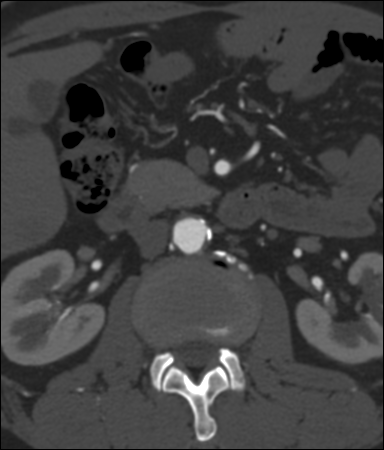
Transverse CT angiogram image through the abdomen.
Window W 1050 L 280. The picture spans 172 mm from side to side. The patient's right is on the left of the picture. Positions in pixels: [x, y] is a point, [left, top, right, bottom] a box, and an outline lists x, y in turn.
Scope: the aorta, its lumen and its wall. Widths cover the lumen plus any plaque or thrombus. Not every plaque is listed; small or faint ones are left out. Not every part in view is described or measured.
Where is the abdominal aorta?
[173, 212, 212, 252].
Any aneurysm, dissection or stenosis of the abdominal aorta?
Not aneurysmal, dissected or narrowed.
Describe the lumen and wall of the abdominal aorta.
Patent lumen: outline [186, 218, 195, 219, 203, 227, 204, 241, 196, 252, 184, 252, 173, 241, 174, 225], near 530 HU. Non-calcified plaque or thrombus: [182, 215], on the right anterior side, about 60 HU. Calcified plaque: [209, 233], along the left wall.
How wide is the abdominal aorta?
Diameter about 18 mm.